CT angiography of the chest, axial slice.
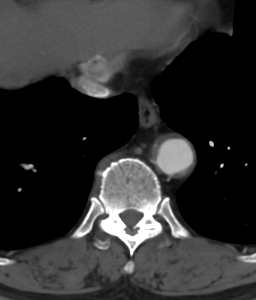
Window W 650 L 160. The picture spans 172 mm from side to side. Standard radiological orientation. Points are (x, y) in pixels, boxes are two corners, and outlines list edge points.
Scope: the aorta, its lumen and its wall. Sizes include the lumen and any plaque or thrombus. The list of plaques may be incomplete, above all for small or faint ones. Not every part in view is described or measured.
FINDINGS
Descending aorta outline (167, 133) (173, 133) (180, 136) (194, 152) (194, 164) (192, 168) (183, 175) (174, 176) (166, 173) (159, 167) (153, 157) (152, 148) (155, 141) (160, 136): single lumen, without aneurysm or stenosis, about 28 mm across. Lumen: outline (171, 139) (181, 139) (187, 143) (192, 152) (192, 161) (183, 170) (169, 174) (163, 171) (155, 162) (161, 145) (165, 141), about 280 HU. Non-calcified wall material: (159, 142), on the right anterior side; (182, 173), on the left posterior side.
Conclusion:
No aneurysm, dissection or stenosis here. Atherosclerosis, with non-calcified plaque or thrombus.